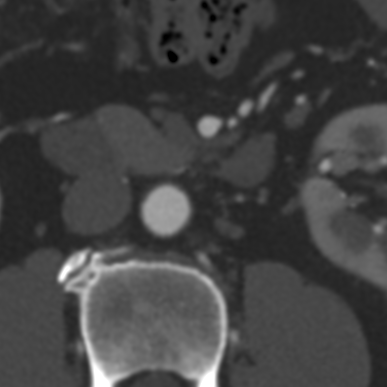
Axial CT angiogram image of the abdomen.
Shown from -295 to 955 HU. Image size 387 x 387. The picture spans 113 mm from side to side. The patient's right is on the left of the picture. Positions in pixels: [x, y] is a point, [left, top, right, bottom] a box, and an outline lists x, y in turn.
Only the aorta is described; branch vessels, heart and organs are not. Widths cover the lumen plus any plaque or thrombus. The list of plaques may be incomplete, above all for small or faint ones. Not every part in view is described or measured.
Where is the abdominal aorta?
Outline [159, 185, 174, 185, 187, 195, 189, 202, 185, 225, 170, 235, 156, 235, 142, 219, 142, 202].
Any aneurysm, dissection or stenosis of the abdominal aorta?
No aneurysm, dissection or stenosis.
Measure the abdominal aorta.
About 15 mm across.
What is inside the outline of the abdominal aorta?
Contrast-filled lumen: about 480 HU.